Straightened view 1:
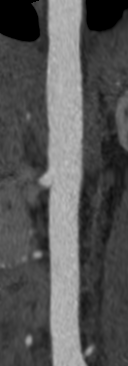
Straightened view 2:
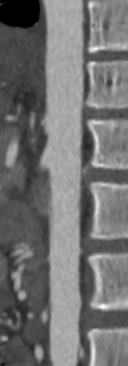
Straightened (curved planar) CT angiogram reformats of the aorta in two planes at right angles.
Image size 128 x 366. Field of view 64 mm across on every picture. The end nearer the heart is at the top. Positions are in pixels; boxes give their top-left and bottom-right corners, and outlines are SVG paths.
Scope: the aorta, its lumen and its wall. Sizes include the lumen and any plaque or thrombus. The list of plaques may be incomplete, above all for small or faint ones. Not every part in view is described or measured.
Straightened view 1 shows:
Aorta from the descending thoracic part to the abdominal part x1=45 y1=0 x2=85 y2=365: normal, up to about 18 mm wide on this picture.
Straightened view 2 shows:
Aorta from the descending thoracic part to the abdominal part x1=40 y1=0 x2=83 y2=365: unremarkable, up to about 18 mm wide on this picture.
Conclusion:
Normal aorta here.